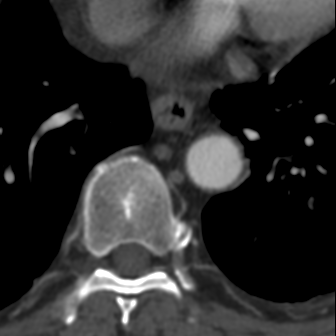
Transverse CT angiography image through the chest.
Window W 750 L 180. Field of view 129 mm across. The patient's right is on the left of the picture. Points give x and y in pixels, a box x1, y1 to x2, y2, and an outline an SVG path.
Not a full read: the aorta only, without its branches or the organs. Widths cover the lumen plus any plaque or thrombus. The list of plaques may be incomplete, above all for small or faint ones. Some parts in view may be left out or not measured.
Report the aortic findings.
Descending aorta outline M211 137L228 139L239 161L235 177L218 187L199 184L189 169V152L200 141Z: no aneurysm, dissection or stenosis, 20 x 19 mm.